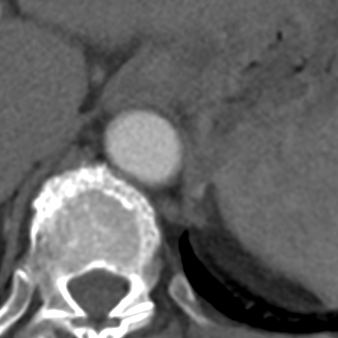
Axial CT angiography image of the aorta.
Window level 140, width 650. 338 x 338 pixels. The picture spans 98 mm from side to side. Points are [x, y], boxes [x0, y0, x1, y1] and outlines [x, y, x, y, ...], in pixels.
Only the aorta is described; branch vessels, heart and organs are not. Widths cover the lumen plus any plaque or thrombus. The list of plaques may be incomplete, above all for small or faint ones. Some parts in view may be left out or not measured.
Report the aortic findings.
Aorta: [106, 111, 179, 181]
- finding: single lumen, without aneurysm or stenosis
- size: short axis about 19 mm (oblique cut)